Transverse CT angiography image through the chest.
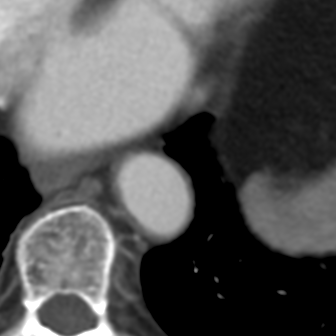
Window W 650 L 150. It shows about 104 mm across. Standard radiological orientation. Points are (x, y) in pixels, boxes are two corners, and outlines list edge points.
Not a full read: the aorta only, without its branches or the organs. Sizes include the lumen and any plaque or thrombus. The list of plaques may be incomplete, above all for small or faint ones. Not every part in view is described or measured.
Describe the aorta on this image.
Descending thoracic aorta: outline (136, 156) (155, 156) (169, 163) (182, 178) (188, 207) (180, 225) (170, 233) (148, 228) (127, 207) (120, 187) (120, 172)
- finding: no aneurysm, dissection or stenosis
- size: about 19 mm wide, cut at a slant